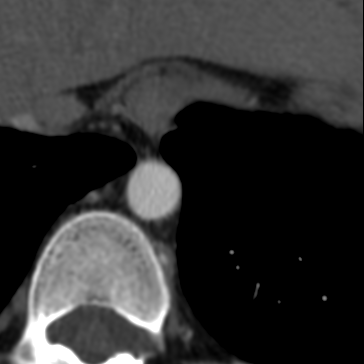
Transverse CT angiogram image through the aorta.
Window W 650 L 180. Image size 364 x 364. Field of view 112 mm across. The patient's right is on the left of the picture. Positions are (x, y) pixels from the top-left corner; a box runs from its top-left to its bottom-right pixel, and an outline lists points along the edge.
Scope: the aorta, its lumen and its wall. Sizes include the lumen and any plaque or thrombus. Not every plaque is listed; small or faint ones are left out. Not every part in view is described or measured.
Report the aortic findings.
Aorta: outline (142, 163) (163, 165) (177, 181) (175, 204) (159, 217) (142, 217) (128, 199) (130, 177)
- finding: unremarkable
- size: 17 x 15 mm
- lumen: about 280 HU